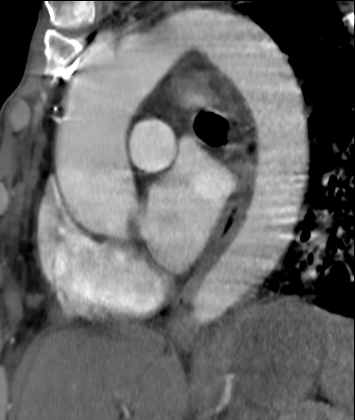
CT angiogram, oblique sagittal view along the aortic arch.
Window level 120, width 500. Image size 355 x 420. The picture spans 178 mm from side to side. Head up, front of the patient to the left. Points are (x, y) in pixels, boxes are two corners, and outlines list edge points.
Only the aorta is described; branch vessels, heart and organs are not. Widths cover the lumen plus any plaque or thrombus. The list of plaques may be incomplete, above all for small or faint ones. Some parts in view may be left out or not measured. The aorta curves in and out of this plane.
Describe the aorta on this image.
Aorta from the ascending part to the descending thoracic part (57, 10)-(310, 322): borderline calibre in the ascending part; not dissected or narrowed, up to about 36 mm wide on this picture.